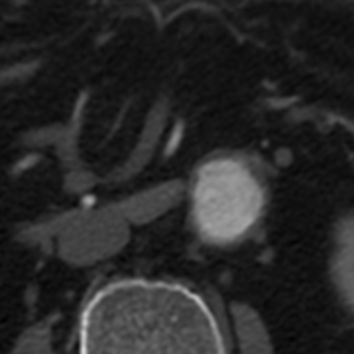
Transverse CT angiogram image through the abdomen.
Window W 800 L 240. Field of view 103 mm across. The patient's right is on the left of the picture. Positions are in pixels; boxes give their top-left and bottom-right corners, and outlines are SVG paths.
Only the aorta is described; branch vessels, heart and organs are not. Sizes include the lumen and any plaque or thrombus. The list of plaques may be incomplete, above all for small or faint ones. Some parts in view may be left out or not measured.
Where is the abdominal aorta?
x1=190 y1=149 x2=269 y2=247.
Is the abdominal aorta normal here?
No dissection or stenosis seen; the true width is hard to judge on this cut.
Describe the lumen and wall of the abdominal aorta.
Contrast-filled lumen: outline M211 160L244 163L263 190L260 214L255 221L241 235L223 242L203 237L194 218L192 191L199 179L197 170Z. Non-calcified wall material: outline M217 149L248 151L267 173V221L243 247H224L223 243L241 236L256 221L265 190L244 162L210 159L209 155Z, on the left side.
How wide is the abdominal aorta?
Short axis about 23 mm (oblique cut).